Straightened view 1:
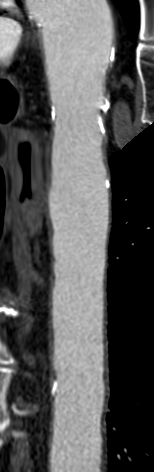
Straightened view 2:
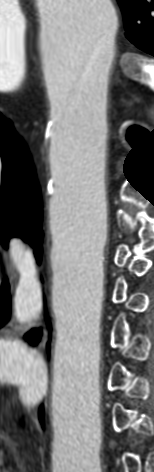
Straightened (curved planar) CT angiogram reformats of the aorta in two planes at right angles.
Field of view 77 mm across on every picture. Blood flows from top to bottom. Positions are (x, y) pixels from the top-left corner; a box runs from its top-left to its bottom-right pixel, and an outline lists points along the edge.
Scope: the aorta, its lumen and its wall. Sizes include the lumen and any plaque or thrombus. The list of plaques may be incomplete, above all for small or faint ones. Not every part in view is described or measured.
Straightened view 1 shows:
Aorta from the ascending part to the descending thoracic part outline (37, 0) (105, 0) (112, 17) (114, 58) (106, 71) (118, 70) (105, 80) (109, 106) (101, 116) (110, 133) (101, 156) (111, 201) (102, 275) (105, 471) (47, 470) (48, 338) (54, 328) (45, 185) (52, 181) (55, 135) (42, 34) (27, 8): borderline in width in the ascending part, below aneurysm size; no dissection or stenosis, greatest width here about 35 mm. Non-calcified wall material: outline (51, 414) (54, 416) (53, 432) (52, 440) (49, 441) (47, 424); outline (104, 399) (107, 400) (105, 438) (101, 436) (100, 427); outline (103, 443) (106, 453) (104, 461) (107, 466) (105, 471) (100, 471) (101, 444). Wall calcification: (55, 385); (107, 183).
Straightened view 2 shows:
Aorta from the ascending part to the descending thoracic part outline (36, 0) (110, 0) (117, 17) (105, 96) (104, 151) (109, 157) (103, 260) (107, 267) (98, 339) (104, 368) (104, 471) (47, 471) (52, 434) (47, 403) (52, 399) (57, 330) (45, 251) (51, 142) (45, 134) (51, 107): borderline calibre in the ascending part; not dissected or narrowed, greatest width here about 37 mm. Non-calcified wall material: (102, 415); (102, 457). Wall calcification: (49, 185).
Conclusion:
Borderline calibre of the ascending aorta. Atherosclerosis, with calcified and non-calcified wall material.